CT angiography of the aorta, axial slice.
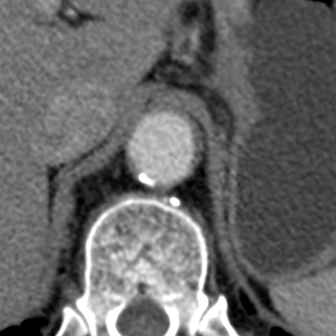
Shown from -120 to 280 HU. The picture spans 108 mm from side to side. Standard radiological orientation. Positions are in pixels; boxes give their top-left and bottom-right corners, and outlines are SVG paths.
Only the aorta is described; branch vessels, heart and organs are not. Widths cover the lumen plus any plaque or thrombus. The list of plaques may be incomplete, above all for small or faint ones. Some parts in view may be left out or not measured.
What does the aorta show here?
[{"segment": "aorta", "location": "x1=127 y1=113 x2=199 y2=187", "finding": "single lumen, without aneurysm or stenosis", "size": "25 x 23 mm", "wall calcification": "(x=143, y=178), along the right posterior wall"}]